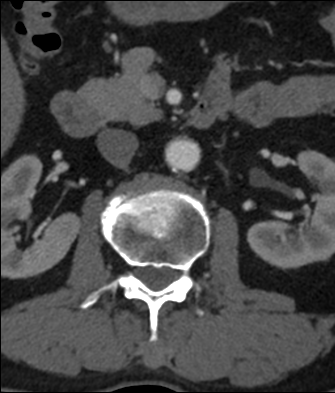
CT angiogram of the abdomen, axial slice.
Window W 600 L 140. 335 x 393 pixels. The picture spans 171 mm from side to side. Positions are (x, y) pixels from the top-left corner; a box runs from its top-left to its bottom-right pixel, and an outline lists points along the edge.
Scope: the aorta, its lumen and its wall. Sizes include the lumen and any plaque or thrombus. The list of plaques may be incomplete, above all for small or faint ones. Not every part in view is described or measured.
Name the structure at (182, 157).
Lumen of the abdominal aorta.
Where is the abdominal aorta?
(166, 140)-(198, 172).
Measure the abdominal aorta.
Diameter about 17 mm.
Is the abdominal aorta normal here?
Single lumen, without aneurysm or stenosis.
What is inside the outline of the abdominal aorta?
Lumen: about 240 HU.